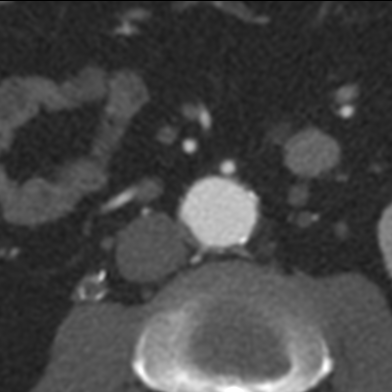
CT angiography of the abdomen, axial slice.
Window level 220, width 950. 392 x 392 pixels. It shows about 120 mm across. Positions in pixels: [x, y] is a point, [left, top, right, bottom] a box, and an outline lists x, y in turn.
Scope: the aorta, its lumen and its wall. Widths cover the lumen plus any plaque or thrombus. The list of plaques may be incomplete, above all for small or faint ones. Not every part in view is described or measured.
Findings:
Abdominal aorta [183, 179, 258, 246]: single lumen, without aneurysm or stenosis, 23 x 21 mm.
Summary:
No aneurysm, dissection or stenosis here.